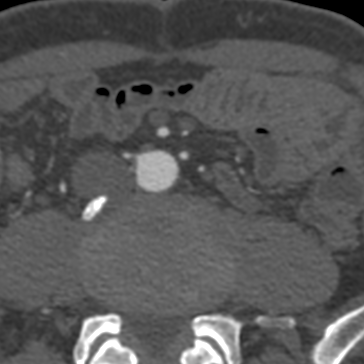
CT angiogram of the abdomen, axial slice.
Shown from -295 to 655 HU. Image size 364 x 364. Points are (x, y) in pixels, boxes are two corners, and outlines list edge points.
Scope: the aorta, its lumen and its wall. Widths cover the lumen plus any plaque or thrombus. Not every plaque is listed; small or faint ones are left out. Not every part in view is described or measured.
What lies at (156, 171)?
Lumen of the abdominal aorta.
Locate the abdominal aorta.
(136, 151)-(176, 191).
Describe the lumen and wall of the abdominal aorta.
Lumen: near 360 HU.
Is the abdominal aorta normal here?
Single lumen, without aneurysm or stenosis.